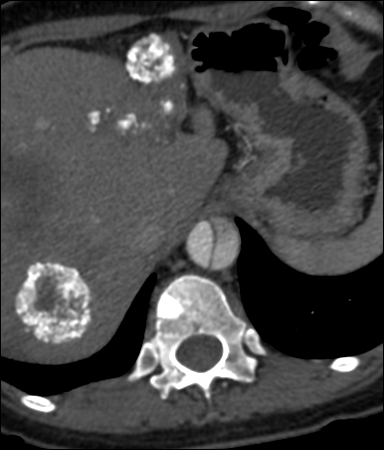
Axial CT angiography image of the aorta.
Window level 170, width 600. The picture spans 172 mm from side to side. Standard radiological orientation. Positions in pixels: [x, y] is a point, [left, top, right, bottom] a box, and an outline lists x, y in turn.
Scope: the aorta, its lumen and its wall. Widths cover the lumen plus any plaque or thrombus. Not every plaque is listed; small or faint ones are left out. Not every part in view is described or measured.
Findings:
Aorta outline [200, 222, 207, 222, 212, 227, 221, 228, 236, 236, 236, 252, 225, 266, 203, 266, 192, 258, 188, 248, 189, 234]: dissected, with a true and a false lumen, measuring 23 by 19 mm. True lumen: [197, 251], on the right side. False lumen: [225, 252], on the left posterior side, near 220 HU.
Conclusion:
Dissection of the aorta.